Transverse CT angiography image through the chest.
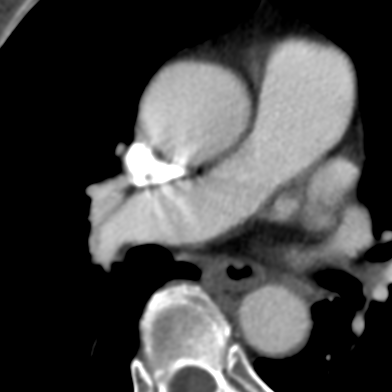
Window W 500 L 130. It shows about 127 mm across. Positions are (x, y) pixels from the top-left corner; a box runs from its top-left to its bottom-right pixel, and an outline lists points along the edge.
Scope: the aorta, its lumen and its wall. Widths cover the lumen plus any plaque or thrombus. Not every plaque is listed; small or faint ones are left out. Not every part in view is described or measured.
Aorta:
Proximal ascending aorta (140, 63)-(247, 165): no aneurysm, dissection or stenosis, diameter about 34 mm.
Descending aorta (241, 288)-(311, 355): no aneurysm, dissection or stenosis, measuring 24 by 21 mm. Contrast-filled lumen: near 210 HU.
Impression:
No aneurysm, dissection or stenosis here.